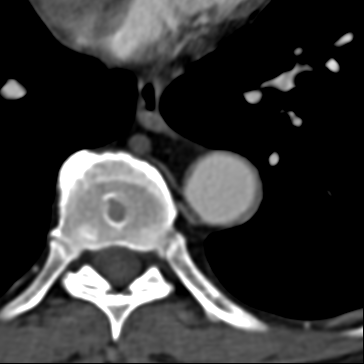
Transverse CT angiography image through the chest.
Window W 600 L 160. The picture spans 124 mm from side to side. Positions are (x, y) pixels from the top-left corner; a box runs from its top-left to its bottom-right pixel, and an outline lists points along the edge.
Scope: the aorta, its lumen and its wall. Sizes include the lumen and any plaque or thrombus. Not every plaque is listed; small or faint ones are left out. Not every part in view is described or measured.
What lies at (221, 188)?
Patent lumen of the descending aorta.
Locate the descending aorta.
(186, 155)-(254, 223).
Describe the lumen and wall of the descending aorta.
Patent lumen: near 230 HU.
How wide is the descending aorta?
Measuring 24 by 23 mm.
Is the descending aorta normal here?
Single lumen, without aneurysm or stenosis.